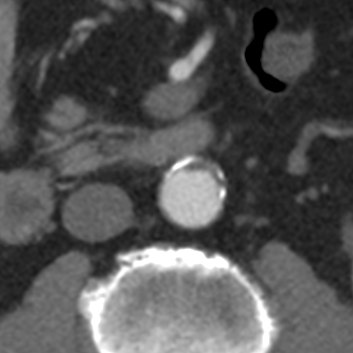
CT angiography of the abdomen, axial slice.
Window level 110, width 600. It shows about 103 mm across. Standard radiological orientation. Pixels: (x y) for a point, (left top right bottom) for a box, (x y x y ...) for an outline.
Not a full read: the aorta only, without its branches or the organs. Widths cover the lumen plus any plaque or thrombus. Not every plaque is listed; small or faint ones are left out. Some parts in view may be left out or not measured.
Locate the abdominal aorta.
(162 155 225 225).
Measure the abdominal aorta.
About 20 mm across.
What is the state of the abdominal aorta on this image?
Not aneurysmal, dissected or narrowed.
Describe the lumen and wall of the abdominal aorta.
Contrast-filled lumen: outline (179 171 209 171 219 188 221 208 204 225 181 225 164 211 162 185 171 173). Non-calcified wall material: (202 165), on the anterior side, about 60 HU. Calcified plaque: (177 165), along the right anterior wall; (222 193), on the left side.